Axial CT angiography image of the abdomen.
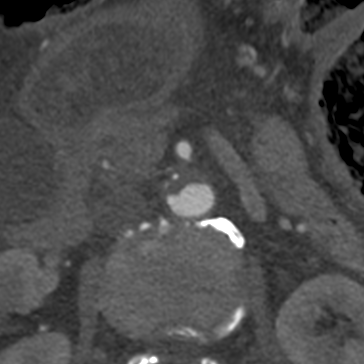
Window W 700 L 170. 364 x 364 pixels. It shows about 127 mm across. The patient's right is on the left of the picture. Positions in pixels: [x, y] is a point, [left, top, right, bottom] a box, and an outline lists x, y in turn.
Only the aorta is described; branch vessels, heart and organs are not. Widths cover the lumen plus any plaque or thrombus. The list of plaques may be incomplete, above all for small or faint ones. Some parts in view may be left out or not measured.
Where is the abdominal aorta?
[165, 169, 214, 216].
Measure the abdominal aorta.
Measuring 18 by 17 mm.
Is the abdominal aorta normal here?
Not aneurysmal, dissected or narrowed.
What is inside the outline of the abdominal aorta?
Lumen: [195, 200], on the posterior side, about 280 HU. Non-calcified wall material: outline [181, 169, 198, 169, 209, 182, 191, 182, 178, 193, 170, 193, 173, 182, 181, 179], along the anterior wall, near 50 HU.